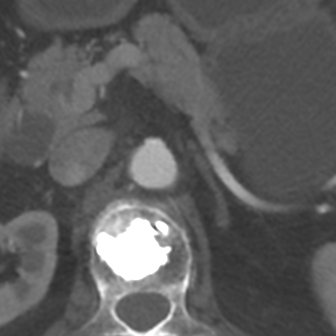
Transverse CT angiogram image through the aorta.
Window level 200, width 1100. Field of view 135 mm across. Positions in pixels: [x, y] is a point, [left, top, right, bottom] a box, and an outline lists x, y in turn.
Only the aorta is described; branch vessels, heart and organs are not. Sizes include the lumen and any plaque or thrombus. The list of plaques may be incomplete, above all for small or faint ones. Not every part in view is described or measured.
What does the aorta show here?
Aorta outline [146, 138, 159, 138, 165, 144, 165, 150, 174, 158, 174, 174, 162, 185, 145, 185, 134, 178, 133, 161]: no aneurysm, dissection or stenosis, 20 x 17 mm. Contrast-filled lumen: near 390 HU.